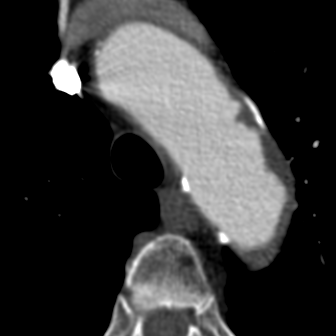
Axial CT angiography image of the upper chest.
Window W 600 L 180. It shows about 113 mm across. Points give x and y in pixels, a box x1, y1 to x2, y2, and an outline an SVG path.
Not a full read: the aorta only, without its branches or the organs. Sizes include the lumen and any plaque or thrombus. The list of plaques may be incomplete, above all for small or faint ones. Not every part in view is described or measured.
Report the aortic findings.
Aortic arch: outline M131 23L153 25L185 41L212 66L225 87L247 97L257 109L293 183L287 231L269 261L255 263L216 238L213 221L181 187V169L171 153L130 110L99 90L95 46Z
- finding: not aneurysmal, dissected or narrowed
- size: cut lengthwise, about 33 mm wide
- non-calcified plaque or thrombus: (x=233, y=93); (x=243, y=116); (x=278, y=167)
- calcified plaque: (x=185, y=183); (x=224, y=239); (x=259, y=120)